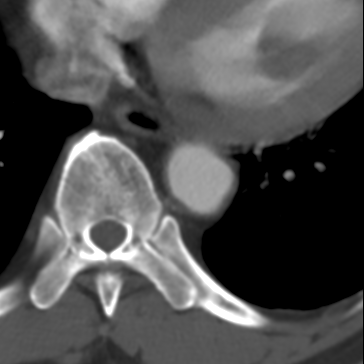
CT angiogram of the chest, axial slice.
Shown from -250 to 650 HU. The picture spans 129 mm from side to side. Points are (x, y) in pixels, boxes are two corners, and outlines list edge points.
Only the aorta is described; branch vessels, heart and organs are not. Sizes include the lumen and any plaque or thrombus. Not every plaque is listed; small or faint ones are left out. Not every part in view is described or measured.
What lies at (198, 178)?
Patent lumen of the descending aorta.
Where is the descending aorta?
(169, 148)-(229, 209).
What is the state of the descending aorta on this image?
Not aneurysmal, dissected or narrowed.
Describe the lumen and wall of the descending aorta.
Patent lumen: about 320 HU.
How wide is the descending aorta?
Measuring 23 by 20 mm.